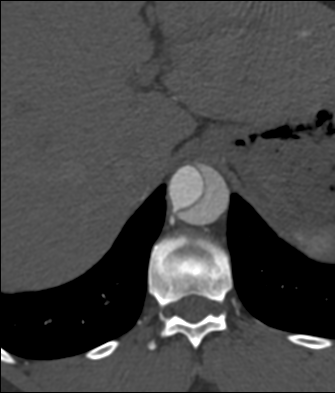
Axial CT angiogram image of the aorta.
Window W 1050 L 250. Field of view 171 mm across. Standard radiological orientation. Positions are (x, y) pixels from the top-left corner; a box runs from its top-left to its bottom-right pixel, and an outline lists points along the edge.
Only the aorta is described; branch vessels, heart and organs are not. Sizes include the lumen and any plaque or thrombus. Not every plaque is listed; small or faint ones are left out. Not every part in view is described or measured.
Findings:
Aorta outline (184, 166) (207, 166) (224, 183) (227, 190) (226, 206) (210, 222) (191, 223) (182, 219) (173, 210) (169, 194) (170, 181): dissection, 31 x 29 mm. True lumen: outline (184, 166) (192, 166) (199, 173) (202, 177) (203, 190) (201, 195) (189, 206) (174, 211) (169, 194) (170, 181), along the right anterior wall. False lumen: outline (206, 167) (212, 169) (222, 179) (227, 190) (226, 206) (210, 222) (191, 223) (182, 219) (178, 214) (192, 208) (206, 194) (207, 174) (204, 170), along the left posterior wall, about 290 HU.
IMPRESSION
Dissection of the aorta.